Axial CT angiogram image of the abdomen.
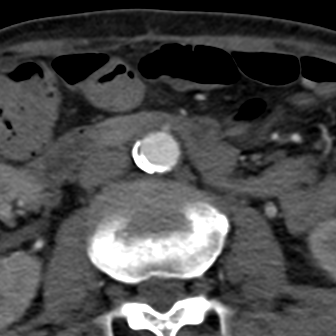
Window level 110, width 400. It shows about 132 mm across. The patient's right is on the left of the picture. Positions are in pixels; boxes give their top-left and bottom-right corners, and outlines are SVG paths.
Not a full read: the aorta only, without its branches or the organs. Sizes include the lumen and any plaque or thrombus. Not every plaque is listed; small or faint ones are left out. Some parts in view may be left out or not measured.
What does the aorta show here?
Abdominal aorta x1=135 y1=132 x2=176 y2=172: single lumen, without aneurysm or stenosis, about 17 mm across. Lumen: (x=160, y=149), about 200 HU. Calcified plaque: (x=149, y=168), on the right posterior side.